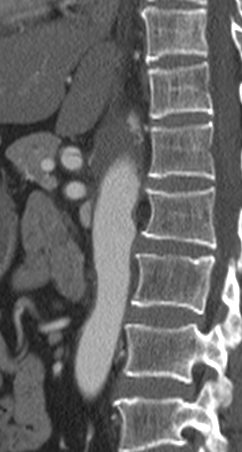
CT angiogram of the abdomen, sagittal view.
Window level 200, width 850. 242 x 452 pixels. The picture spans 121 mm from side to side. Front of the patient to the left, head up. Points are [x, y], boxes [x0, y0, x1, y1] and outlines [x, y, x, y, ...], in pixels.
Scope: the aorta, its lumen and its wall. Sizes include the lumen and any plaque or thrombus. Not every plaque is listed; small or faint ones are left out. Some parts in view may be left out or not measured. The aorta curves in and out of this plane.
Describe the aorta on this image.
Abdominal aorta outline [117, 162, 131, 164, 139, 184, 130, 209, 135, 230, 128, 252, 126, 300, 107, 373, 95, 393, 87, 393, 80, 386, 76, 366, 84, 326, 92, 317, 97, 301, 94, 215, 103, 181]: no aneurysm, dissection or stenosis, up to about 20 mm wide on this picture.